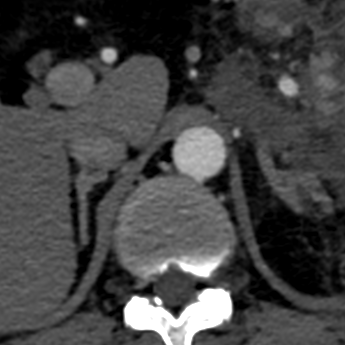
Transverse CT angiogram image through the aorta.
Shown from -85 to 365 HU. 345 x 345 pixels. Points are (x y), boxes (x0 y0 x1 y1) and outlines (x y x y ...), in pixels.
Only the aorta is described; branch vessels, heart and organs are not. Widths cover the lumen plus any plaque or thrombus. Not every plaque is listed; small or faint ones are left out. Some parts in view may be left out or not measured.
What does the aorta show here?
Aorta (174 127 224 177): no aneurysm, dissection or stenosis. Lumen: near 230 HU.